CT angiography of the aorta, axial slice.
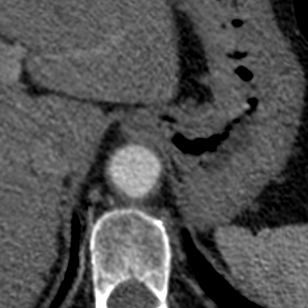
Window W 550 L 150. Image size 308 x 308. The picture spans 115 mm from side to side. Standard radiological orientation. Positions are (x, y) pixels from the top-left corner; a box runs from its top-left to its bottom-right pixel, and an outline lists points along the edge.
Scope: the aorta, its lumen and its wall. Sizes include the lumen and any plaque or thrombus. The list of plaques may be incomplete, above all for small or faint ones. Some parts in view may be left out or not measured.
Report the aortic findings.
Aorta: (110, 147)-(159, 196)
- finding: no aneurysm, dissection or stenosis
- size: diameter about 18 mm